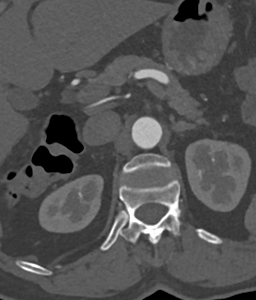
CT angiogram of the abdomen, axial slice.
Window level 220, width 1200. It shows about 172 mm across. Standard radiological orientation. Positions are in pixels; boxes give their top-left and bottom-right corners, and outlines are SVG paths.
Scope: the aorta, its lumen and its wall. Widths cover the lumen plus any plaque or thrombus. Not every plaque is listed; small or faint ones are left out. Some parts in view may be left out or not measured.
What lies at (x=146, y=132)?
Patent lumen of the abdominal aorta.
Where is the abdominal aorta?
x1=133 y1=118 x2=160 y2=147.
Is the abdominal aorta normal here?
Not aneurysmal, dissected or narrowed.
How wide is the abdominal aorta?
Measuring 20 by 19 mm.
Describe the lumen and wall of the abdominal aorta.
Patent lumen: about 470 HU.